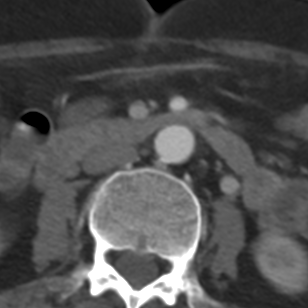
CT angiogram of the abdomen, axial slice.
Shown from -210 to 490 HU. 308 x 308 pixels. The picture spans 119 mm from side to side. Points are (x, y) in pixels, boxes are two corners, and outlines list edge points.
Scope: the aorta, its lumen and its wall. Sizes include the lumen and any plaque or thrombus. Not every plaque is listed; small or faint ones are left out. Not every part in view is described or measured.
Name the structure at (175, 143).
Patent lumen of the abdominal aorta.
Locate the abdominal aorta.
Outline (167, 126) (184, 126) (193, 136) (192, 150) (182, 160) (171, 163) (163, 163) (156, 151) (156, 137).
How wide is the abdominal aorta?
16 x 14 mm.
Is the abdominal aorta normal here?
Single lumen, without aneurysm or stenosis.
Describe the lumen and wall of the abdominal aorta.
Patent lumen: near 260 HU.